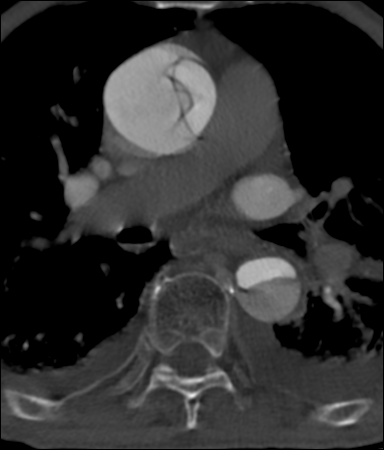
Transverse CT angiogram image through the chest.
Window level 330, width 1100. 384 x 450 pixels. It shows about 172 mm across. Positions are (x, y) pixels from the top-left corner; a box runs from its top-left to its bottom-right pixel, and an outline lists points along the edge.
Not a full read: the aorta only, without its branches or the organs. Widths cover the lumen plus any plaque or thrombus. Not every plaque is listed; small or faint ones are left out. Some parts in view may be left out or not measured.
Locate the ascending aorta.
(105, 45)-(216, 153).
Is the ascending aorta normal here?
Dissected, with a true and a false lumen.
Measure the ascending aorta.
Measuring 50 by 48 mm.
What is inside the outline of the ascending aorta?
True lumen: outline (182, 48) (189, 51) (191, 56) (188, 57) (207, 72) (215, 92) (189, 92) (184, 88) (182, 92) (178, 92) (176, 70) (177, 63) (183, 59), on the left anterior side; outline (177, 95) (215, 95) (212, 113) (206, 125) (195, 137) (192, 137) (186, 125) (185, 112) (179, 107), on the left side. False lumen: (147, 73), on the right anterior side; (150, 122), on the right posterior side.
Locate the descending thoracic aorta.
(230, 258)-(300, 320).
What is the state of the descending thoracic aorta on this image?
Dissection.
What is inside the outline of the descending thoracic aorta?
True lumen: outline (258, 258) (286, 260) (293, 267) (294, 277) (269, 281) (271, 290) (256, 291) (255, 287) (242, 287) (237, 282) (237, 270) (246, 261), on the anterior side, near 540 HU. False lumen: outline (277, 290) (300, 290) (298, 300) (282, 320) (255, 320) (240, 303) (240, 297), along the posterior wall, about 230 HU.
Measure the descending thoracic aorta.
Measuring 30 by 28 mm.
Stanford type A dissection, since it involves the ascending aorta.